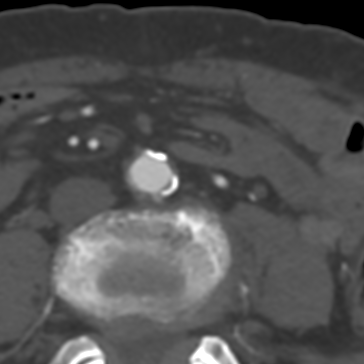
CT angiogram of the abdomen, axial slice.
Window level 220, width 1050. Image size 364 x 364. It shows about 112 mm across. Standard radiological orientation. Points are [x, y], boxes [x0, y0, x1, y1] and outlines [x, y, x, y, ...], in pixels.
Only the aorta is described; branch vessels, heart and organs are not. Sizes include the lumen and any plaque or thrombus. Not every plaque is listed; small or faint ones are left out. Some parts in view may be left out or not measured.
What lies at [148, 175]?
Lumen of the abdominal aorta.
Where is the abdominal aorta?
[130, 150, 177, 195].
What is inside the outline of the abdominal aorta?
Lumen: [148, 175]. Calcified plaque: [160, 156], along the anterior wall; [174, 184], along the left posterior wall.
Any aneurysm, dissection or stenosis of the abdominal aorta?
No aneurysm, dissection or stenosis.
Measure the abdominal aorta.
Measuring 16 by 13 mm.